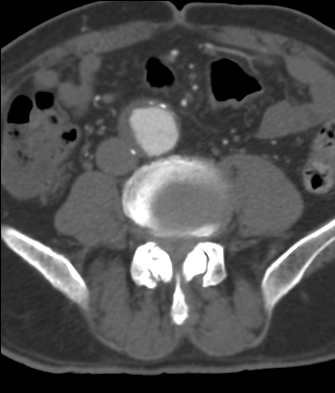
CT angiography of the abdomen, axial slice.
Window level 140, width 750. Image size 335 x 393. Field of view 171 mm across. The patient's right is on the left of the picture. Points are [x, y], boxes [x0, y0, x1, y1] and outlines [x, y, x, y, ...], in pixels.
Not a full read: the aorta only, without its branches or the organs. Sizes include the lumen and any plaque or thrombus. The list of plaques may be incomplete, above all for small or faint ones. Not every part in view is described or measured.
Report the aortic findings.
Abdominal aorta: [118, 97, 177, 155]
- finding: aneurysmal dilatation
- size: about 31 mm across
- lumen: [155, 130], on the left posterior side, near 300 HU
- non-calcified plaque or thrombus: outline [139, 97, 155, 97, 160, 100, 155, 106, 135, 108, 129, 118, 135, 139, 147, 153, 146, 155, 139, 155, 133, 150, 129, 150, 122, 143, 118, 134, 119, 114, 130, 101], along the right wall, about 50 HU
- wall calcification: [163, 106], on the left anterior side